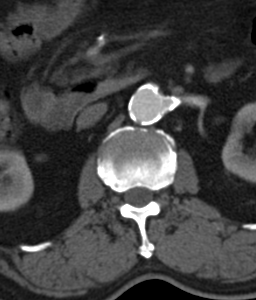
Axial CT angiography image of the abdomen.
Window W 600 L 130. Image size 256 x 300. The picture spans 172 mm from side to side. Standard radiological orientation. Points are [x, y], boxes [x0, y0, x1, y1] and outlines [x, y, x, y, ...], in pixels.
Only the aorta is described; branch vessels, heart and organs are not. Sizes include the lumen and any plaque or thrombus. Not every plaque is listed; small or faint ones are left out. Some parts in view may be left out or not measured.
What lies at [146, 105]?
Patent lumen of the abdominal aorta.
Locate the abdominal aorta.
Outline [142, 86, 156, 86, 159, 93, 164, 97, 161, 116, 156, 121, 148, 124, 136, 122, 129, 114, 130, 99].
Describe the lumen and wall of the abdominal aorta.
Patent lumen: outline [145, 89, 150, 90, 157, 96, 160, 102, 164, 101, 164, 105, 163, 109, 151, 119, 142, 119, 139, 121, 133, 109, 133, 103, 135, 94], near 240 HU. Calcified plaque: [133, 117], on the right side; [155, 90], along the anterior wall; [156, 119], on the posterior side.
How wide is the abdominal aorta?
About 24 mm wide, cut at a slant.
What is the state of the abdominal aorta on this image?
Single lumen, without aneurysm or stenosis.